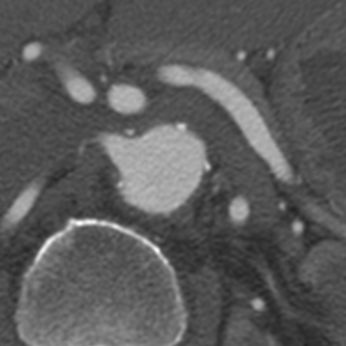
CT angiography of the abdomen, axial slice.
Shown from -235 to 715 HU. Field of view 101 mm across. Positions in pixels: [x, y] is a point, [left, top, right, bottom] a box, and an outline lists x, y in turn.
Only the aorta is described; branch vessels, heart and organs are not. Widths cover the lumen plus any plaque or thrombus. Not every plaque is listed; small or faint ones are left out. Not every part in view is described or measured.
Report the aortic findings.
Abdominal aorta [105, 120, 209, 213]: mildly dilated, about 28 mm across. Patent lumen: near 390 HU.